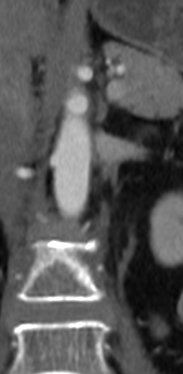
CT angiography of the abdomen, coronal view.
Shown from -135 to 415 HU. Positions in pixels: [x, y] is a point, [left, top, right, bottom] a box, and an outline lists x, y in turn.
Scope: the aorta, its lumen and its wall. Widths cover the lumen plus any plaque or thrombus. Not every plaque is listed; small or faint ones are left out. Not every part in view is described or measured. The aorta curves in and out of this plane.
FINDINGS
Abdominal aorta [50, 90, 90, 218]: not aneurysmal, dissected or narrowed.
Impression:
No aneurysm, dissection or stenosis here.